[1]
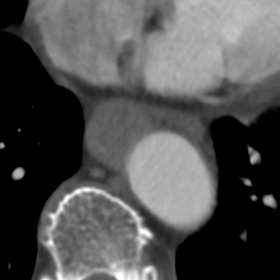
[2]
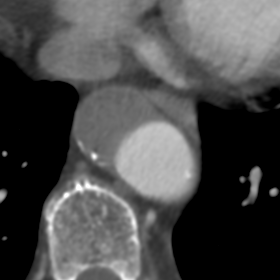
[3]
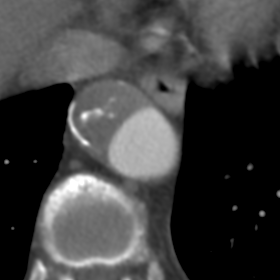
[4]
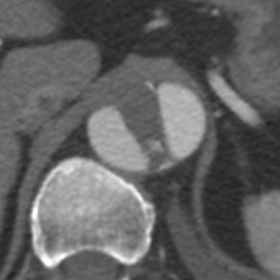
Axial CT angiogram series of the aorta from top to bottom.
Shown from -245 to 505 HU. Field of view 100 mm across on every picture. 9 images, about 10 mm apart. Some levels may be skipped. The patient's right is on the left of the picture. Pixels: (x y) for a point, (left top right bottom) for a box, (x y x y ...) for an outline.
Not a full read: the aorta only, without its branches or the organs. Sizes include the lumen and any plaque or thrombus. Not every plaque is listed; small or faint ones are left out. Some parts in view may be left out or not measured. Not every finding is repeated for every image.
Image 4. Aorta outline (135 67 161 67 178 74 193 89 203 109 203 131 199 141 178 165 161 173 135 173 112 165 97 152 89 135 89 120 102 90 118 74): dissection, diameter about 40 mm. True lumen: (183 117), along the left wall. False lumen: (111 139), on the right posterior side, near 240 HU. Non-calcified plaque or thrombus: (136 106).
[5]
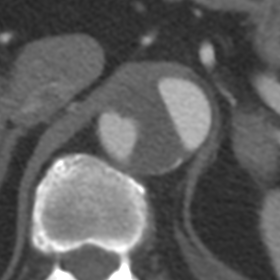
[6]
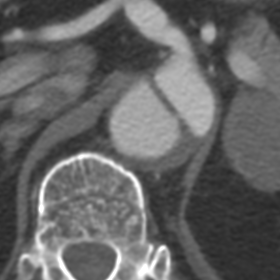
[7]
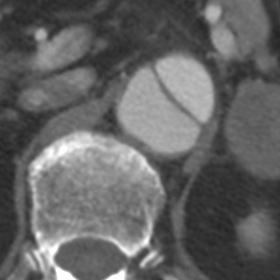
Image 6. Aorta outline (171 61 189 61 193 65 212 95 212 120 208 130 180 160 167 165 144 165 127 158 117 147 110 131 110 108 117 92 127 82 161 71): dissection, with two lumens, 40 x 33 mm. True lumen: (187 92), on the left anterior side. False lumen: (142 126), on the right posterior side, near 240 HU. Non-calcified plaque or thrombus: (157 91), on the anterior side; (184 144), on the posterior side.
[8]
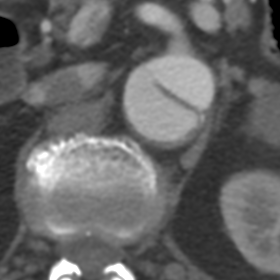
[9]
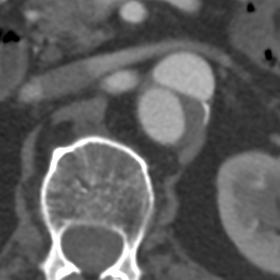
Image 8. Aorta outline (164 56 190 56 199 61 212 78 212 96 205 110 205 123 176 139 148 137 134 125 125 105 131 74): dissection, measuring 33 by 29 mm. True lumen: (180 74), along the left anterior wall. False lumen: (154 114), along the right posterior wall, near 240 HU.
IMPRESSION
Dissection of the descending aorta, seen from images 1 to 9, widest on image 4 (short axis about 38 mm).